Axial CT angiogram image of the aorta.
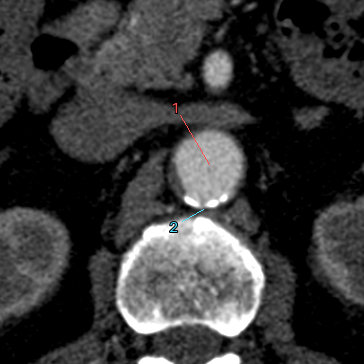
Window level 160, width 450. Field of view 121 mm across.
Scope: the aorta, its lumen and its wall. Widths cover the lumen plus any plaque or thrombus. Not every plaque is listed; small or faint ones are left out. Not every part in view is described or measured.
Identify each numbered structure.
1. Contrast-filled lumen of the aorta.
2. Calcified plaque in the aorta.
Mild dilatation of the aorta. Calcified and non-calcified wall material.